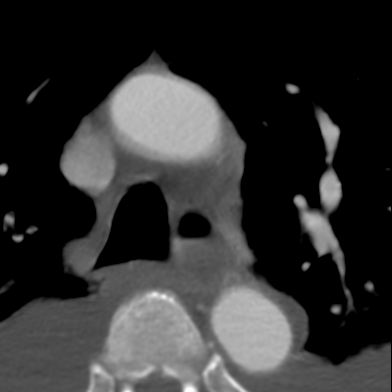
Axial CT angiography image of the chest.
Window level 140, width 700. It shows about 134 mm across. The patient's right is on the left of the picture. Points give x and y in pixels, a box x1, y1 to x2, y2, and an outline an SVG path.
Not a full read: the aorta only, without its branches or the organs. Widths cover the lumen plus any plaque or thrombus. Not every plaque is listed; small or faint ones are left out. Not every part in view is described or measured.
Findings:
Ascending aorta x1=111 y1=74 x2=218 y2=159: single lumen, without aneurysm or stenosis, about 28 mm wide, cut at a slant.
Descending aorta x1=211 y1=288 x2=291 y2=371: not aneurysmal, dissected or narrowed, short axis about 24 mm (oblique cut).
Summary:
No aneurysm, dissection or stenosis here.